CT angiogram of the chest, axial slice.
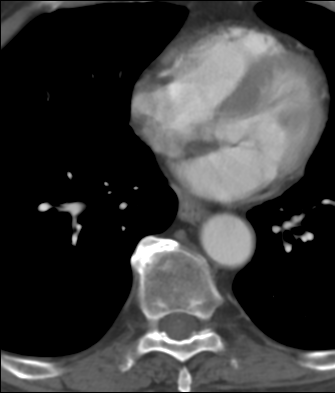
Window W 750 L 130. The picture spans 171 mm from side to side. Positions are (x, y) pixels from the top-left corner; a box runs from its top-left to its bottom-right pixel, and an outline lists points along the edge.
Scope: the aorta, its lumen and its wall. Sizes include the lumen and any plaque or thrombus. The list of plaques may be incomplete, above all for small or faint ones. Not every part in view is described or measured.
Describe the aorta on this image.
Descending thoracic aorta (203, 216)-(251, 264): not aneurysmal, dissected or narrowed, 27 x 24 mm. Contrast-filled lumen: near 270 HU.